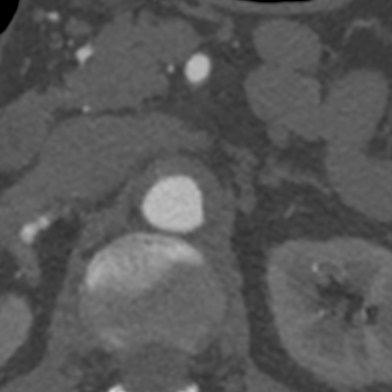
CT angiography of the aorta, axial slice.
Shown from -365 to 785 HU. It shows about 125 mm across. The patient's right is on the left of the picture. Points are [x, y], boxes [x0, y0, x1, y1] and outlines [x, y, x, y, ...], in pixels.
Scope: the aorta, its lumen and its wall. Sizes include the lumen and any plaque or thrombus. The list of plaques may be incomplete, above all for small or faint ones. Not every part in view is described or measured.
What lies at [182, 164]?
Wall thickening in the aorta.
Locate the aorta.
[134, 153, 227, 231].
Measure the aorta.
Measuring 30 by 24 mm.
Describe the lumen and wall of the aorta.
Patent lumen: outline [163, 176, 189, 176, 196, 183, 202, 195, 200, 225, 187, 231, 170, 231, 153, 225, 144, 216, 142, 201], along the right posterior wall, 50% of the cross-section. Wall thickening: outline [170, 153, 195, 157, 217, 177, 227, 207, 227, 216, 222, 221, 214, 221, 209, 216, 203, 189, 187, 173, 163, 173, 144, 194, 136, 189, 134, 176, 144, 164, 153, 157], on the left anterior side.
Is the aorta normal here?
Non-enhancing wall thickening beside the lumen.